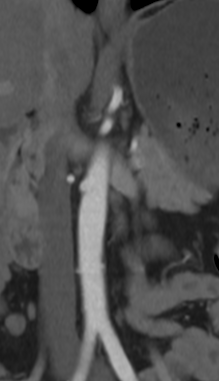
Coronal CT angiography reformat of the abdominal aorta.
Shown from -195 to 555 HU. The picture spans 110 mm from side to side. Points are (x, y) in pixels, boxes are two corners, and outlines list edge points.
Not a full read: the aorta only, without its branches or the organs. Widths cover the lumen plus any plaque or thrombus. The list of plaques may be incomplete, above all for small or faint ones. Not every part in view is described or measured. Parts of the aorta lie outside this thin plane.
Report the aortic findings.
Abdominal aorta outline (97, 153) (105, 153) (106, 156) (105, 209) (100, 248) (102, 294) (105, 317) (115, 337) (102, 337) (99, 332) (96, 332) (93, 337) (86, 337) (87, 316) (85, 289) (80, 271) (79, 216) (82, 198) (85, 194) (82, 190) (82, 183) (89, 174): no aneurysm, dissection or stenosis, up to about 12 mm wide on this picture.